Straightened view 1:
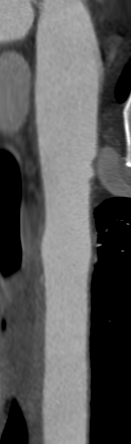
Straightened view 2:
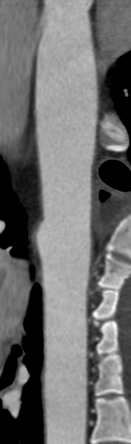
Straightened (curved planar) CT angiography reformats of the aorta in two planes at right angles.
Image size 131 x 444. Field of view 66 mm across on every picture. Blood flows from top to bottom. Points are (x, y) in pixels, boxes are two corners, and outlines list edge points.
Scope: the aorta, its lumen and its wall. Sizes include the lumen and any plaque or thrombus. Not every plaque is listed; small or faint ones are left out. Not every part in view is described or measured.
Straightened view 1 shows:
Aorta from the ascending part to the descending thoracic part (35, 0)-(99, 443): not aneurysmal, dissected or narrowed, greatest width here about 31 mm.
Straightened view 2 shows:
Aorta from the ascending part to the descending thoracic part (35, 0)-(97, 443): no aneurysm, dissection or stenosis, up to about 30 mm wide on this picture.
Summary:
No aneurysm, dissection or stenosis here.